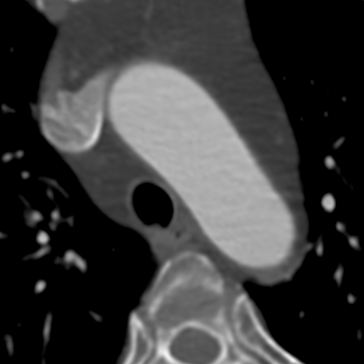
CT angiography of the upper chest, axial slice.
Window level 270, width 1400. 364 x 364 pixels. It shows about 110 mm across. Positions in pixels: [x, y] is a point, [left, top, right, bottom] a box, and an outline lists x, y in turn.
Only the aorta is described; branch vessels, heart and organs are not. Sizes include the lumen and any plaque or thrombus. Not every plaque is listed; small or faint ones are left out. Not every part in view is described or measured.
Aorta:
Aortic arch outline [140, 62, 159, 62, 189, 76, 211, 96, 242, 138, 291, 214, 293, 239, 287, 256, 279, 264, 255, 268, 228, 257, 203, 232, 181, 196, 114, 130, 103, 103, 103, 90, 124, 69]: not aneurysmal, dissected or narrowed, seen along its length, about 27 mm in width.
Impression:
No aneurysm, dissection or stenosis here.